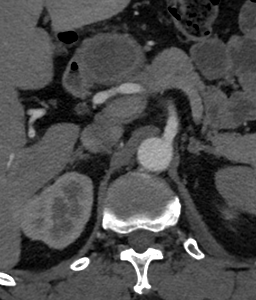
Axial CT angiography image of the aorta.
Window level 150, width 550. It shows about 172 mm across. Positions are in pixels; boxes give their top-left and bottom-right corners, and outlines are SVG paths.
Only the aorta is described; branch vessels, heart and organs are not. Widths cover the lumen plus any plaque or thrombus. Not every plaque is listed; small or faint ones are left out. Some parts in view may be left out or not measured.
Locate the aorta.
Outline M151 137L167 138L172 147L171 159L168 165L161 170H148L138 159L139 146L144 140Z.
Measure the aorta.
About 24 mm across.
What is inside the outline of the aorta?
Lumen: near 220 HU.
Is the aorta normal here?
Not aneurysmal, dissected or narrowed.